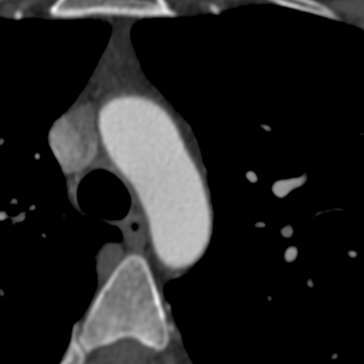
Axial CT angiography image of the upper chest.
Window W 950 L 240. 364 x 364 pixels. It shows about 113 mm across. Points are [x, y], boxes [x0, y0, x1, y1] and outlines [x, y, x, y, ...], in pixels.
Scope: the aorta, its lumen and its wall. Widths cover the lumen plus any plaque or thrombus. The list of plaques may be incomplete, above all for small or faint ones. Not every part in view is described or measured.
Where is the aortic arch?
Outline [114, 101, 141, 101, 155, 107, 171, 123, 197, 175, 207, 227, 201, 248, 188, 261, 168, 261, 159, 252, 142, 192, 107, 147, 101, 114].
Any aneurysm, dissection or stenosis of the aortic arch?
Normal.
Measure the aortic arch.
Cut lengthwise, about 20 mm wide.
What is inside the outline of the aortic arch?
Lumen: about 450 HU.